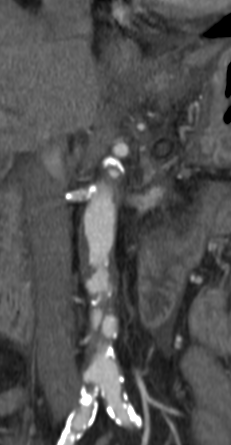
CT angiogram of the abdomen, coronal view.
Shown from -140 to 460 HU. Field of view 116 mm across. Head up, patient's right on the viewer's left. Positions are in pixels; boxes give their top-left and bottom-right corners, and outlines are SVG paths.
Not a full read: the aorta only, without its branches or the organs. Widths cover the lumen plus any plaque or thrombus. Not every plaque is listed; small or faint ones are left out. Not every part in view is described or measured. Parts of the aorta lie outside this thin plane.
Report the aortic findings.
Abdominal aorta x1=80 y1=183 x2=118 y2=303: not aneurysmal, dissected or narrowed, greatest width here about 17 mm. Patent lumen: (x=99, y=222), about 260 HU. Non-calcified wall material: outline M81 234L87 242V261L93 269L87 279L84 278L86 264L82 260L80 250Z; outline M109 265L114 267L116 274L114 287L109 281Z. Calcified plaque: (x=92, y=189).
Abdominal aorta x1=82 y1=305 x2=123 y2=395: no aneurysm, dissection or stenosis, greatest width here about 17 mm. Patent lumen: outline M95 306L103 315L111 313L116 318V329L111 332L115 338L105 347L103 354L105 358L115 359L120 395H106L103 385L86 384L82 378L99 344L108 341L99 327H93L91 317Z, about 270 HU. Non-calcified wall material: outline M97 329H100L104 341L98 344L88 363L87 357L93 341L91 337Z; (x=106, y=309). Calcified plaque: (x=110, y=351); (x=121, y=379).